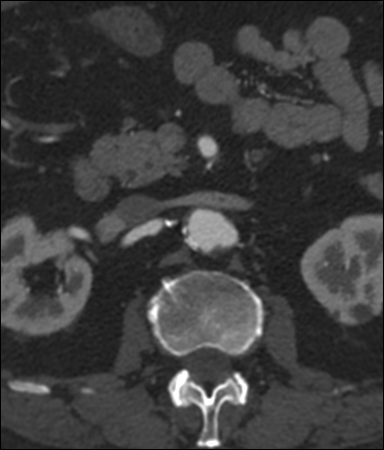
Transverse CT angiography image through the abdomen.
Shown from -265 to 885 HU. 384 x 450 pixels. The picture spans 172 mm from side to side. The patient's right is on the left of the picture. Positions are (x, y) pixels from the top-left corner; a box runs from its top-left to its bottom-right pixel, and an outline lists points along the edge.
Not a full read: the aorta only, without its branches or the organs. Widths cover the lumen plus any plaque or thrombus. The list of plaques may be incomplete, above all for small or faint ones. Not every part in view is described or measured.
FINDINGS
Abdominal aorta outline (195, 212) (220, 215) (233, 227) (234, 239) (230, 243) (216, 242) (209, 249) (192, 248) (185, 241) (185, 228): no aneurysm, dissection or stenosis, short axis about 17 mm (oblique cut).
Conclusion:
No aneurysm, dissection or stenosis here.